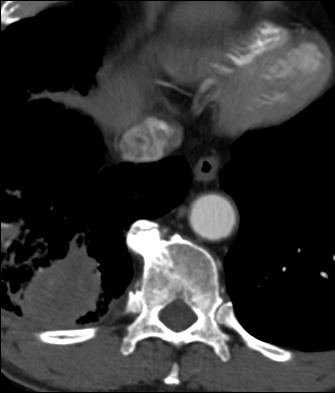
Axial CT angiogram image of the aorta.
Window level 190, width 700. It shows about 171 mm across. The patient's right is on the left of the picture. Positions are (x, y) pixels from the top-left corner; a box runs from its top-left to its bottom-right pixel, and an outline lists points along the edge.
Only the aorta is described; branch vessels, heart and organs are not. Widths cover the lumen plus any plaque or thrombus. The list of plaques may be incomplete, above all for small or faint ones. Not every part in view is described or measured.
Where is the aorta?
Outline (205, 191) (220, 191) (226, 194) (237, 208) (236, 227) (230, 236) (221, 241) (199, 239) (187, 224) (187, 209) (190, 203).
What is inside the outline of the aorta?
Contrast-filled lumen: outline (207, 195) (223, 198) (233, 212) (233, 223) (230, 230) (215, 239) (195, 231) (190, 219) (194, 204), about 320 HU.
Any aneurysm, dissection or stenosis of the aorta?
Not aneurysmal, dissected or narrowed.
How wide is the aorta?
Diameter about 26 mm.